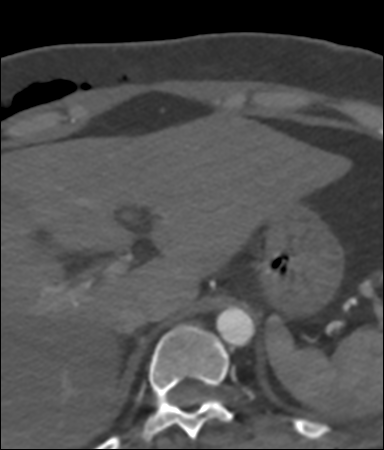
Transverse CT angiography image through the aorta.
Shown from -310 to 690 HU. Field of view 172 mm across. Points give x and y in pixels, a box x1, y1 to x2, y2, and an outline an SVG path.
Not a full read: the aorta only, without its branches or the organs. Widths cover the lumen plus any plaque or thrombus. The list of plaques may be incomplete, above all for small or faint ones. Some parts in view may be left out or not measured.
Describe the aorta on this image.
Aorta outline M228 309H240L251 320V335L242 344L229 342L218 328L219 317Z: unremarkable, 17 x 14 mm.